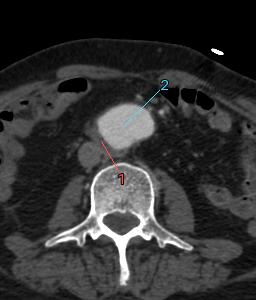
Transverse CT angiography image through the abdomen.
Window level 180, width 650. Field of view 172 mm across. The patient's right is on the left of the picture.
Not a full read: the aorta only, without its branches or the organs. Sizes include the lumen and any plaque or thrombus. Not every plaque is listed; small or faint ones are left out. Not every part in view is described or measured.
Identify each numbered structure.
1. Non-calcified plaque or thrombus in the abdominal aorta.
2. Patent lumen of the abdominal aorta.
Aneurysm of the abdominal aorta. Non-calcified plaque or thrombus.